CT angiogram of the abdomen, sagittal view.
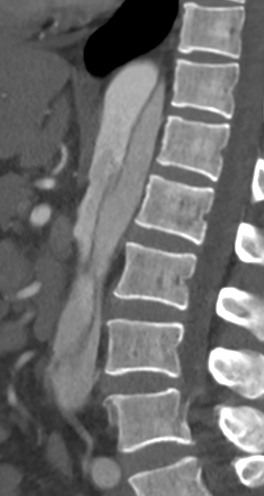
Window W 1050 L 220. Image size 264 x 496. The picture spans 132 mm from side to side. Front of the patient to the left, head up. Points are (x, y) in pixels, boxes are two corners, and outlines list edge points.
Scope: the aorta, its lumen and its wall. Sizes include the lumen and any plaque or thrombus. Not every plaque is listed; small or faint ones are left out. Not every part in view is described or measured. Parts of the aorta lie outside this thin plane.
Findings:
Aorta from the diaphragm to the abdominal part outline (137, 63) (153, 65) (162, 85) (159, 124) (139, 199) (106, 269) (94, 280) (100, 285) (94, 295) (100, 321) (94, 383) (81, 405) (63, 408) (49, 365) (54, 341) (78, 278) (92, 274) (74, 228) (90, 185) (106, 92) (123, 69): dissected, with a true and a false lumen, greatest width here about 28 mm. True lumen: outline (80, 275) (91, 277) (93, 313) (99, 312) (94, 383) (81, 405) (63, 408) (57, 400) (51, 377) (61, 361) (58, 359) (52, 367) (49, 365) (53, 362) (59, 321) (74, 295); outline (137, 63) (153, 65) (156, 82) (130, 130) (123, 163) (116, 174) (107, 178) (97, 205) (90, 249) (83, 259) (82, 245) (74, 228) (90, 185) (90, 167) (101, 128) (106, 92) (123, 69). False lumen: outline (106, 240) (116, 241) (107, 258) (105, 257); outline (157, 90) (162, 92) (162, 108) (151, 156) (146, 158) (146, 169) (139, 178) (143, 180) (140, 194) (121, 233) (116, 238) (106, 238) (106, 197) (116, 193) (133, 136) (137, 134) (137, 126).
Conclusion:
Dissection of the aorta.